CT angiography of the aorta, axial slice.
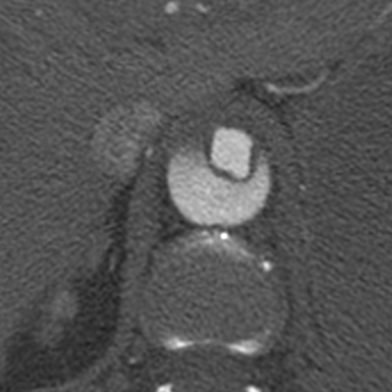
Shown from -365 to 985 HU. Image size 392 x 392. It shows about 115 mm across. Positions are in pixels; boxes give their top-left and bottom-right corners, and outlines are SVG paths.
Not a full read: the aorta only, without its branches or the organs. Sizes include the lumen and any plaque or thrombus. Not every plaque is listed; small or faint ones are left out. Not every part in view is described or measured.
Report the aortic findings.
Aorta outline M219 127L245 132L263 153L270 171V192L265 204L251 220L233 226L192 222L173 203L168 187L171 157L180 148H205Z: dissected, with a true and a false lumen, measuring 31 by 28 mm. True lumen: (x=237, y=159), on the anterior side, near 610 HU. False lumen: (x=192, y=176), along the right wall, near 520 HU.